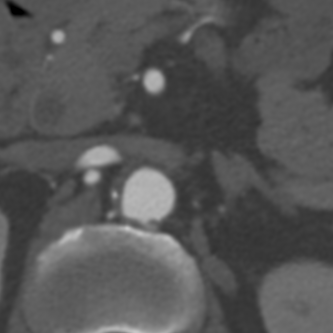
Transverse CT angiography image through the aorta.
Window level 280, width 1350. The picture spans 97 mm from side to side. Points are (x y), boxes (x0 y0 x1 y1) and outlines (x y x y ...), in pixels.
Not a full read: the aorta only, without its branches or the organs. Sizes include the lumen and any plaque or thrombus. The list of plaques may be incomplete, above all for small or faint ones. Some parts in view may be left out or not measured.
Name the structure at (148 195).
Contrast-filled lumen of the aorta.
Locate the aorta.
(110 163 173 221).
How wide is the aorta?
19 x 17 mm.
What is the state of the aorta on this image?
Single lumen, without aneurysm or stenosis.
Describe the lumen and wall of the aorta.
Contrast-filled lumen: outline (142 167 161 172 173 186 173 207 159 221 138 221 121 214 124 183). Non-calcified plaque or thrombus: (116 206), on the right posterior side; outline (133 163 139 167 118 192 113 185), on the right anterior side.